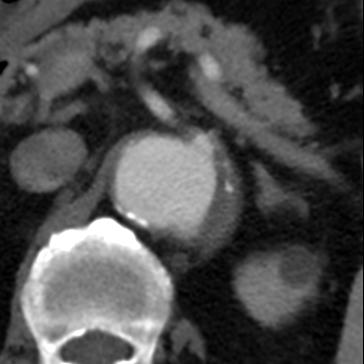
CT angiography of the aorta, axial slice.
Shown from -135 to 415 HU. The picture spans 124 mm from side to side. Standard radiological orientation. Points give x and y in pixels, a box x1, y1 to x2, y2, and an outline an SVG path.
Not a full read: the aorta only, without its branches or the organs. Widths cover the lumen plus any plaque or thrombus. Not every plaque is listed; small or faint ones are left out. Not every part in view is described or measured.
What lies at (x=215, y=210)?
Non-calcified plaque or thrombus in the aorta.
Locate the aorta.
x1=114 y1=136 x2=229 y2=238.
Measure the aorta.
41 x 35 mm.
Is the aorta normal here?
Aneurysmal.
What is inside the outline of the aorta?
Patent lumen: outline M154 136L179 140L183 144L205 140L212 146L213 192L201 220L189 230H181L175 224L157 226L119 205L116 174L120 160L131 144Z. Non-calcified plaque or thrombus: outline M215 187L227 194V202L221 218L207 232L191 238H175L161 232L167 225H175L181 231H189L197 225L210 204Z, along the left posterior wall; (x=219, y=176), on the left side. Calcified plaque: (x=130, y=215), on the right posterior side.